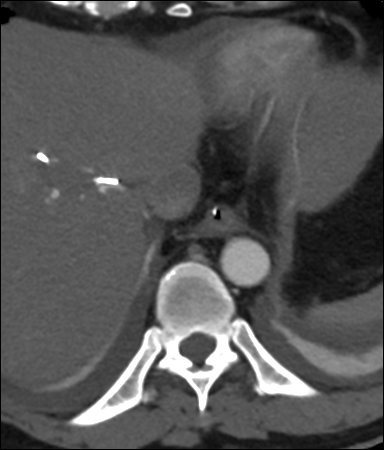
Axial CT angiogram image of the chest.
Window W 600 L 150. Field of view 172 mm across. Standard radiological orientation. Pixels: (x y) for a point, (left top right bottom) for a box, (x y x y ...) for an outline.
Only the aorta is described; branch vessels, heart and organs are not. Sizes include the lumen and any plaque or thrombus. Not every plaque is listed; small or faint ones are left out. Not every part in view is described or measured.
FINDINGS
Descending thoracic aorta (222 240 267 284): normal, about 21 mm across.
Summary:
Normal aorta here.